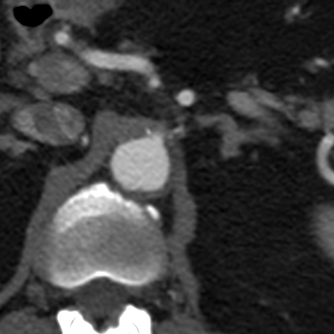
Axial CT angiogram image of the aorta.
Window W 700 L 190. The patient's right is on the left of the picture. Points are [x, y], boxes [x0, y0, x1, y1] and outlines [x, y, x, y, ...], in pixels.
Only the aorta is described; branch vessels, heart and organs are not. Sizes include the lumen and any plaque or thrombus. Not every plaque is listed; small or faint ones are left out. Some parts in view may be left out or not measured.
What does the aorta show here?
Aorta: [113, 136, 167, 188]
- finding: no aneurysm, dissection or stenosis